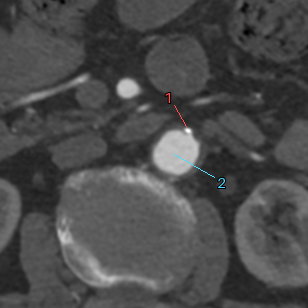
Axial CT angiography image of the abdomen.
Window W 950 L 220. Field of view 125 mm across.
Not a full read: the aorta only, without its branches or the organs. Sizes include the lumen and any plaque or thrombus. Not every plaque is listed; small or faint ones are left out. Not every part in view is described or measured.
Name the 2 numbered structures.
1. Calcified plaque in the abdominal aorta.
2. Contrast-filled lumen of the abdominal aorta.
No aneurysm, dissection or stenosis here. Atherosclerosis, with calcified plaque.